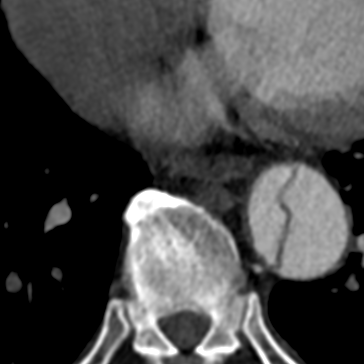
Axial CT angiogram image of the chest.
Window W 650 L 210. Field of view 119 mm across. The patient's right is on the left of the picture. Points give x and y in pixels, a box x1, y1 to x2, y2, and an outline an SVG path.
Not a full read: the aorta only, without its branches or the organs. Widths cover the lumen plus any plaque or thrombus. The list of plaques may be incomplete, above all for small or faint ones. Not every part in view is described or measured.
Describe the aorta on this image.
Descending aorta x1=249 y1=167 x2=346 y2=276: dissection, short axis about 31 mm (oblique cut). True lumen: outline M274 167H284L288 178L275 197L285 213V220L277 238L275 261L271 263L255 247L249 204L259 178Z, on the right side, about 300 HU. False lumen: (x=317, y=232), on the left side, about 300 HU.